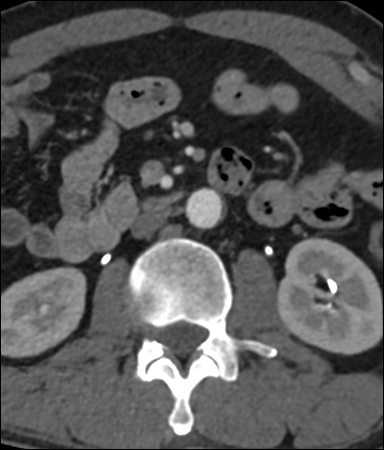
CT angiogram of the abdomen, axial slice.
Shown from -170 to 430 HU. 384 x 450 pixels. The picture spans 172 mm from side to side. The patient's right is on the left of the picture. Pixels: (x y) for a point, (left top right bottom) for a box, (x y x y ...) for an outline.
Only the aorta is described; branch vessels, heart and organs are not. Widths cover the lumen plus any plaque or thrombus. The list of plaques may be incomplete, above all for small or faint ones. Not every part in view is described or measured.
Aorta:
Abdominal aorta (188 191 225 225): single lumen, without aneurysm or stenosis, measuring 18 by 16 mm. Patent lumen: near 260 HU.
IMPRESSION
No aneurysm, dissection or stenosis here.